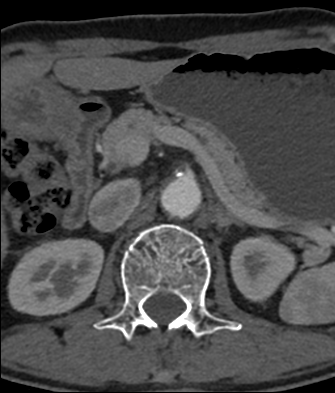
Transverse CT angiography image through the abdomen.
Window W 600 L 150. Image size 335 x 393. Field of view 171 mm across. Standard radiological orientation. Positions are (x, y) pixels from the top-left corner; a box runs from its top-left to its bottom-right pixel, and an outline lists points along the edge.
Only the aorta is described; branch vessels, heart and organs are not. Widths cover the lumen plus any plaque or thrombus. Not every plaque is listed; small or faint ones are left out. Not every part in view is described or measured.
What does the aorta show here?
Abdominal aorta: (161, 176)-(201, 219)
- finding: not aneurysmal, dissected or narrowed
- size: measuring 23 by 21 mm
- contrast-filled lumen: about 230 HU